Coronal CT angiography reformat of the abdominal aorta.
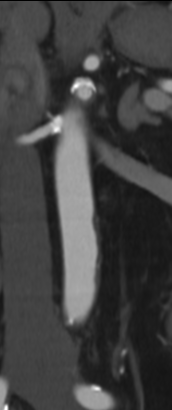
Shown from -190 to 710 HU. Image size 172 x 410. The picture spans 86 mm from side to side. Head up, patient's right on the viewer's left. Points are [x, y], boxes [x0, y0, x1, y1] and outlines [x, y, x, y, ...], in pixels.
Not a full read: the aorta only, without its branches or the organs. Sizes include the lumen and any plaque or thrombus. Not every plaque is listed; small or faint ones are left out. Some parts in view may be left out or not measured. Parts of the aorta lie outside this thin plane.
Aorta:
Abdominal aorta [49, 108, 100, 319]: single lumen, without aneurysm or stenosis, up to about 18 mm wide on this picture. Calcified plaque: [55, 129].
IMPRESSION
No aneurysm, dissection or stenosis here. Atherosclerosis, with calcified plaque.